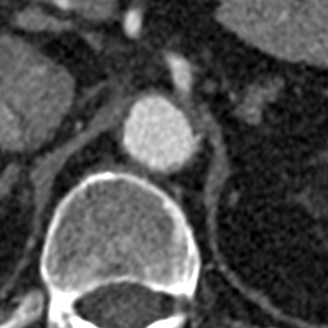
Axial CT angiography image of the abdomen.
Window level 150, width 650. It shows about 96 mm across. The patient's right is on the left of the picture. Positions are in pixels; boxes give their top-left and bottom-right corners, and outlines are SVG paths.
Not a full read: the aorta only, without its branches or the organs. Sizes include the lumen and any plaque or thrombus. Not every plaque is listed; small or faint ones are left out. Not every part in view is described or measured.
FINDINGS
Abdominal aorta x1=124 y1=96 x2=194 y2=168: not aneurysmal, dissected or narrowed, 22 x 19 mm.
Impression:
No aneurysm, dissection or stenosis here.